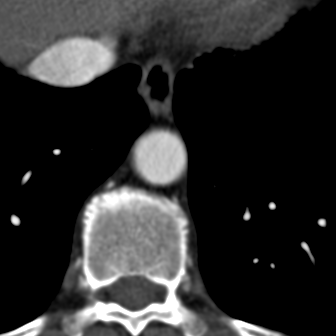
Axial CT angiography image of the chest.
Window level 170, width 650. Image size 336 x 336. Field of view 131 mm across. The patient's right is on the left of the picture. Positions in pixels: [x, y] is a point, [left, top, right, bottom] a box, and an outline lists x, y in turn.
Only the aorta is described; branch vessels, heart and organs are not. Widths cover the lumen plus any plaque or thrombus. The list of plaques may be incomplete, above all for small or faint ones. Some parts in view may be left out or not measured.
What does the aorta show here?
Descending aorta: [132, 130, 186, 183]
- finding: single lumen, without aneurysm or stenosis
- size: diameter about 21 mm